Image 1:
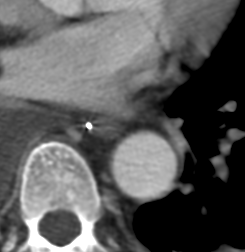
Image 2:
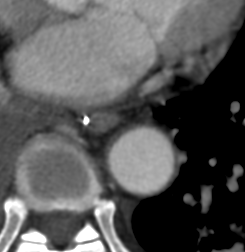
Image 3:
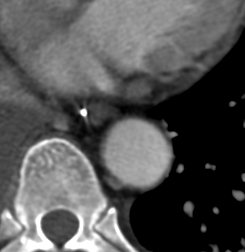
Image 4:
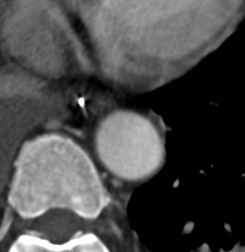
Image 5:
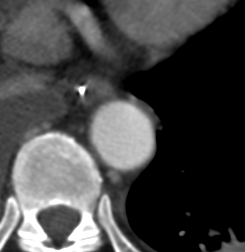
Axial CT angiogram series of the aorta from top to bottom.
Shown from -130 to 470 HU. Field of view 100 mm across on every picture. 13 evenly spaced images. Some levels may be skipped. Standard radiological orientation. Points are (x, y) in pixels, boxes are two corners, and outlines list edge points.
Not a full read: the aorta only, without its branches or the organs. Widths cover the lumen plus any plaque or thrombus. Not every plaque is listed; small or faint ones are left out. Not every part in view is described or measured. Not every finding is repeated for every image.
Image 5. Descending aorta outline (109, 102) (130, 102) (149, 119) (154, 144) (149, 157) (142, 164) (130, 169) (116, 169) (102, 158) (92, 142) (94, 117): single lumen, without aneurysm or stenosis, 29 x 25 mm.
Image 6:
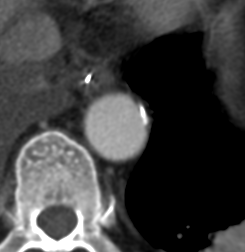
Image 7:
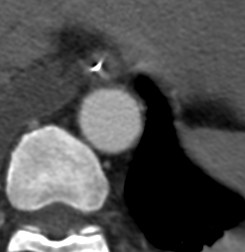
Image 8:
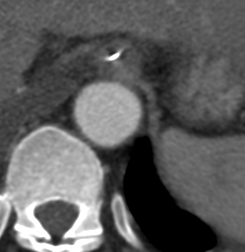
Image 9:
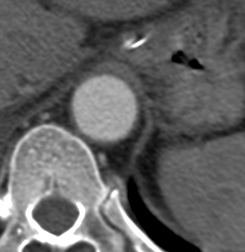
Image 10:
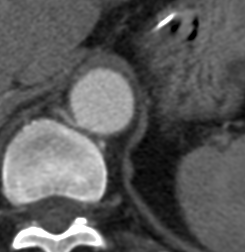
Image 10. Aorta outline (94, 69) (107, 69) (119, 74) (131, 91) (131, 116) (123, 127) (111, 132) (91, 131) (81, 127) (71, 108) (74, 86): not aneurysmal, dissected or narrowed, 26 x 25 mm.
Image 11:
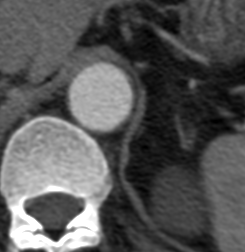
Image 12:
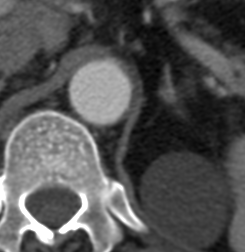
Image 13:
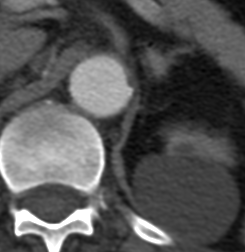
Image 12. Aorta outline (101, 58) (109, 58) (129, 81) (127, 106) (110, 123) (88, 121) (71, 101) (71, 81) (76, 71): no aneurysm, dissection or stenosis, about 25 mm across.
Conclusion:
No aneurysm, dissection or stenosis on these images. Calcified plaque.